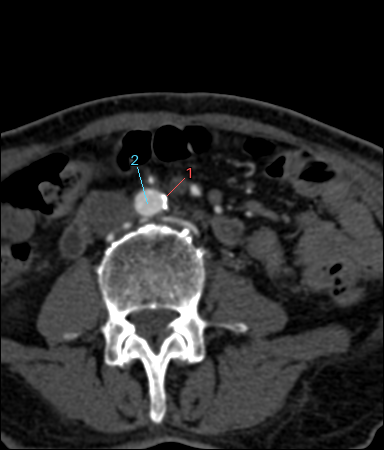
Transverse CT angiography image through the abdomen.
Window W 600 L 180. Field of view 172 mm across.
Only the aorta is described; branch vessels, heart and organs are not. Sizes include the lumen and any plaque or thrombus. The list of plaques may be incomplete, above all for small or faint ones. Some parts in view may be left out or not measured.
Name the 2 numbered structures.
1. Calcified plaque in the abdominal aorta.
2. Contrast-filled lumen of the abdominal aorta.
No aneurysm, dissection or stenosis here. Atherosclerosis, with calcified plaque.